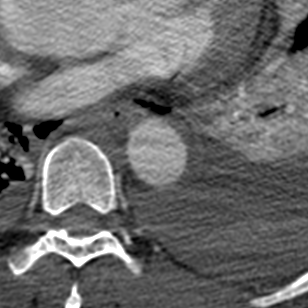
Axial CT angiogram image of the chest.
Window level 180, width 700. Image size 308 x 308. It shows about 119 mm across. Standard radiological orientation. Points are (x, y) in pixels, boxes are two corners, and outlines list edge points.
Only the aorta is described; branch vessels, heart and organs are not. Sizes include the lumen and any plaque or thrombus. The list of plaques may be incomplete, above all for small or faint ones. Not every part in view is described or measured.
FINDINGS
Descending aorta outline (144, 119) (165, 122) (186, 147) (183, 170) (169, 182) (147, 182) (132, 167) (126, 154) (130, 133): single lumen, without aneurysm or stenosis, measuring 26 by 22 mm.
IMPRESSION
No aneurysm, dissection or stenosis here.